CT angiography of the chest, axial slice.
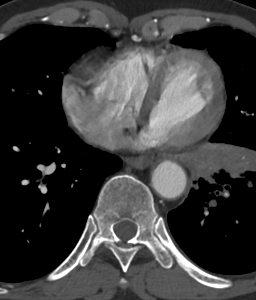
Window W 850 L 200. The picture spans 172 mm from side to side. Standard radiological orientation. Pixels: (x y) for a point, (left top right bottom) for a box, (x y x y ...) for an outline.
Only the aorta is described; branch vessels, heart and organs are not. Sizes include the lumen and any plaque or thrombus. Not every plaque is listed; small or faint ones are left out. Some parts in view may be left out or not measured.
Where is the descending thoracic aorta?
Outline (162 160 170 160 176 163 185 176 184 188 174 197 161 196 152 185 152 168 156 163).
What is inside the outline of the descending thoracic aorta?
Lumen: near 340 HU.
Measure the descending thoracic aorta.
Diameter about 25 mm.
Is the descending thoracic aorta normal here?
Single lumen, without aneurysm or stenosis.